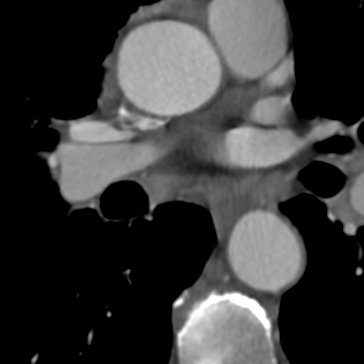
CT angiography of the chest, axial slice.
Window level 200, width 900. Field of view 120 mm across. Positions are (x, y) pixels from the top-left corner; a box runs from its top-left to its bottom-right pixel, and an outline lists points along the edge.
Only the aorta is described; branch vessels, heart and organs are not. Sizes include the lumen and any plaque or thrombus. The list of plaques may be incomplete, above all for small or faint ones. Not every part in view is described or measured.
Aorta:
Proximal ascending aorta (119, 22)-(220, 115): not aneurysmal, dissected or narrowed, diameter about 32 mm.
Descending aorta (229, 214)-(300, 288): unremarkable, 26 x 22 mm.
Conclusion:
No aneurysm, dissection or stenosis here.